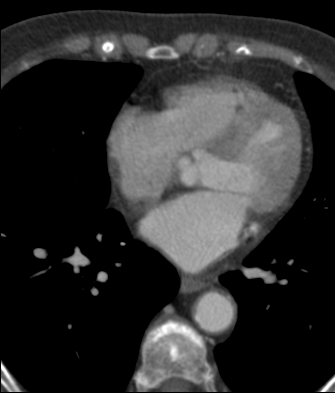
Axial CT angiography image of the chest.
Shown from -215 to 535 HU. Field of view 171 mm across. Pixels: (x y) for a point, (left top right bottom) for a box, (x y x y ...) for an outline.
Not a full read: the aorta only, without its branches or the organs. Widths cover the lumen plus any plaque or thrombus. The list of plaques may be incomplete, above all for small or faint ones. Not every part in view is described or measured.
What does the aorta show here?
Descending thoracic aorta (195 293 232 330): not aneurysmal, dissected or narrowed, about 19 mm across.